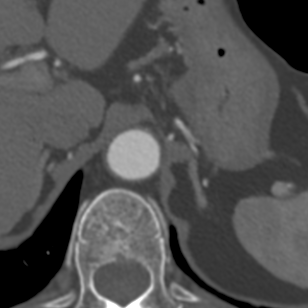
CT angiogram of the aorta, axial slice.
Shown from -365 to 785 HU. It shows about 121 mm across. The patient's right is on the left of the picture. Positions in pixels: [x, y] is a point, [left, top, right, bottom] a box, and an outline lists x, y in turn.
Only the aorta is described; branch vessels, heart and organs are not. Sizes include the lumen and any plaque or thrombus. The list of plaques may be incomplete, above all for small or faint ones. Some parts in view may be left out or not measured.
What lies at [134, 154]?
Patent lumen of the aorta.
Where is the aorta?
[108, 130, 159, 179].
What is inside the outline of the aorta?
Patent lumen: about 420 HU.
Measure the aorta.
Measuring 21 by 19 mm.
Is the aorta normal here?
Single lumen, without aneurysm or stenosis.